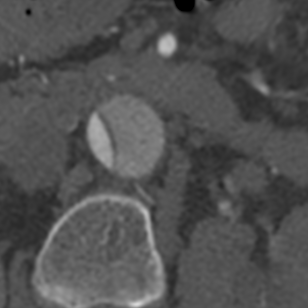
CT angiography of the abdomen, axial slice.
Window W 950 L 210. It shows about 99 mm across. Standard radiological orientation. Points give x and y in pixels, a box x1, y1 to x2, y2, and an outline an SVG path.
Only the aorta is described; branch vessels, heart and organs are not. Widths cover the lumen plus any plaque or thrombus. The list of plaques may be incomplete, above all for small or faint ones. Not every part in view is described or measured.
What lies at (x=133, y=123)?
False lumen of the abdominal aorta.
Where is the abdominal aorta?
x1=86 y1=95 x2=162 y2=175.
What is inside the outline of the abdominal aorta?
True lumen: (x=98, y=139), on the right side. False lumen: (x=133, y=123), along the left anterior wall, near 170 HU.
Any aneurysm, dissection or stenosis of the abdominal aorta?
Dissection.
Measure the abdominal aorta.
26 x 24 mm.